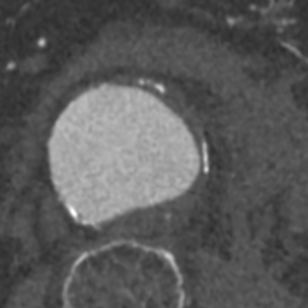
Axial CT angiography image of the abdomen.
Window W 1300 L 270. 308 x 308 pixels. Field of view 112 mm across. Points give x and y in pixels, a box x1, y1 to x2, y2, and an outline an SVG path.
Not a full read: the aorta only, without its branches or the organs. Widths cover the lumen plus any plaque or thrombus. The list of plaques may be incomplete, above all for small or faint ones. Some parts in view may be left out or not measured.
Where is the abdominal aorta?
x1=47 y1=76 x2=209 y2=229.
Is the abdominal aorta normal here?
Aneurysm.
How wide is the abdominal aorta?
About 58 mm across.
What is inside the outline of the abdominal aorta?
Lumen: outline M101 84H112L116 91L123 87L154 95L175 113L193 136L197 174L189 188L172 199L91 223L87 214L78 212L55 189L47 142L60 125L61 113L72 108L81 93Z, about 480 HU. Non-calcified wall material: (x=123, y=82), on the anterior side; outline M203 174L207 179L202 193L194 205L174 221L170 219L168 210L161 215L164 223L149 229H126L109 223L133 209L152 207L180 196L198 175Z, along the left posterior wall; outline M169 86L189 101L199 118L197 122L192 118L185 123L162 101L160 96Z, on the left anterior side. Wall calcification: (x=73, y=212), along the right posterior wall.